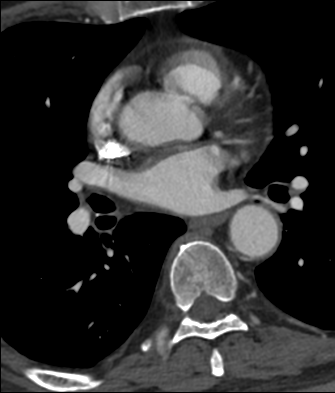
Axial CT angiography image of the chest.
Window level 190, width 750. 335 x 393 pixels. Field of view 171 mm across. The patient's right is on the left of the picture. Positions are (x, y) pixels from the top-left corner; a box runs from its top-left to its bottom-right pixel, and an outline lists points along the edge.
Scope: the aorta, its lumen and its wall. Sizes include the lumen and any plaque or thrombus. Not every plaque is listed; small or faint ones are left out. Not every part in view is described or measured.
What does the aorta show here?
Descending thoracic aorta outline (245, 206) (265, 208) (277, 224) (277, 240) (261, 256) (249, 256) (242, 253) (231, 239) (233, 216): single lumen, without aneurysm or stenosis, diameter about 25 mm. Patent lumen: about 290 HU.